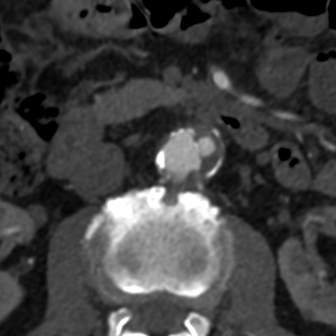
Axial CT angiography image of the abdomen.
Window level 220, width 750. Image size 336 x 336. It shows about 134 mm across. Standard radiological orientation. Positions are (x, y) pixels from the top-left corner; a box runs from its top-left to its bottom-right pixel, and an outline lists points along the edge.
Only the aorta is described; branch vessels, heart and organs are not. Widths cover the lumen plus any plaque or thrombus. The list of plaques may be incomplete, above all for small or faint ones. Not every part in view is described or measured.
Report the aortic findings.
Abdominal aorta: (157, 123)-(222, 183)
- finding: stenosis
- size: measuring 27 by 24 mm
- patent lumen: (182, 155), on the right side; (206, 146), on the left anterior side, taking 40% of the vessel's area
- non-calcified wall material: outline (190, 123) (203, 123) (210, 127) (213, 137) (220, 140) (220, 156) (201, 180) (178, 183) (171, 178) (172, 173) (181, 179) (189, 171) (197, 170) (201, 162) (199, 156) (208, 155) (214, 149) (213, 141) (208, 136) (198, 140) (192, 138) (196, 131) (189, 126), along the left wall
- calcified plaque: (161, 159), on the right side